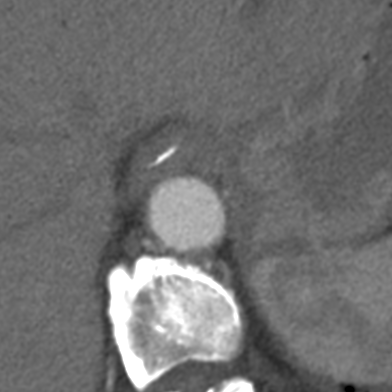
Transverse CT angiogram image through the aorta.
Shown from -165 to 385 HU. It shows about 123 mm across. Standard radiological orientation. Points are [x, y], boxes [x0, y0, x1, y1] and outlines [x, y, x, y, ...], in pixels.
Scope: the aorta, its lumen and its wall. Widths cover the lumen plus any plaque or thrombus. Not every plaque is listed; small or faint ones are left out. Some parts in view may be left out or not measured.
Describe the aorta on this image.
Aorta outline [171, 180, 196, 180, 217, 198, 223, 222, 205, 246, 169, 246, 151, 226, 151, 198]: single lumen, without aneurysm or stenosis, measuring 23 by 22 mm. Lumen: near 210 HU.